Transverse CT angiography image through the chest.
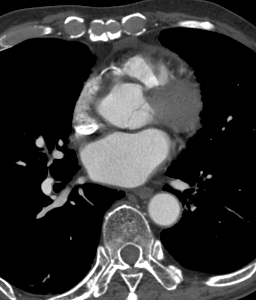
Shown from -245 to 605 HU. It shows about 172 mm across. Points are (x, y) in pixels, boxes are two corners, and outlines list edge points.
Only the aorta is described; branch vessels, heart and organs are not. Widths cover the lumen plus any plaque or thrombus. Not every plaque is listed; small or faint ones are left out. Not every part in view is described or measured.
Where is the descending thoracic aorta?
(146, 192)-(180, 226).
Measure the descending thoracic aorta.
24 x 24 mm.
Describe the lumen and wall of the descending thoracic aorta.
Patent lumen: (164, 209).
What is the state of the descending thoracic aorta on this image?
No aneurysm, dissection or stenosis.